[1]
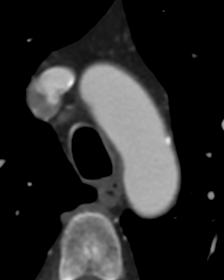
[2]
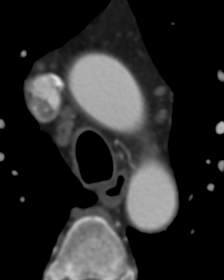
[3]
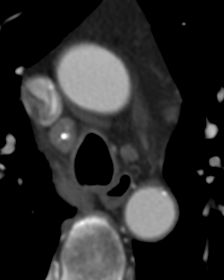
Axial CT angiogram series of the aorta from top to bottom.
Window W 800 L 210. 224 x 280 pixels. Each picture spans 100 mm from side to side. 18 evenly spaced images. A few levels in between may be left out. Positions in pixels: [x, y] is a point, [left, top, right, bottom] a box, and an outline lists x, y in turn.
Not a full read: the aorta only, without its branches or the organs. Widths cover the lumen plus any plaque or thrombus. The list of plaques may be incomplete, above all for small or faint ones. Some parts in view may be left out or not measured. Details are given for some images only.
Image 1. Aortic arch outline [96, 65, 116, 68, 136, 82, 151, 100, 163, 124, 164, 133, 172, 139, 170, 149, 178, 174, 176, 190, 170, 202, 155, 214, 139, 212, 129, 199, 125, 187, 123, 158, 99, 124, 92, 108, 84, 100, 81, 80, 86, 71]: no aneurysm, dissection or stenosis, seen along its length, about 25 mm in width. Calcified plaque: [167, 140].
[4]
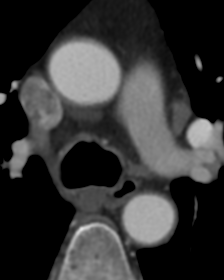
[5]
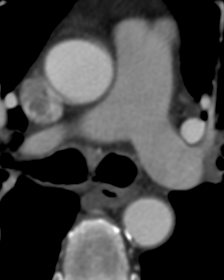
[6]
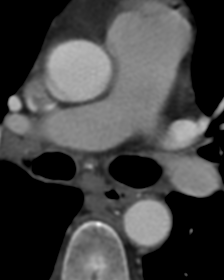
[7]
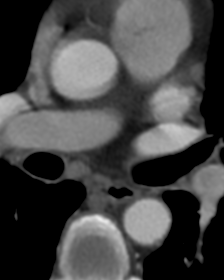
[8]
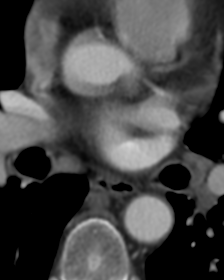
Image 7. Proximal ascending aorta outline [75, 41, 100, 43, 106, 46, 116, 59, 115, 71, 101, 91, 93, 96, 69, 97, 61, 93, 53, 82, 51, 62, 54, 52]: no aneurysm, dissection or stenosis, 30 x 26 mm. Descending thoracic aorta outline [138, 200, 157, 201, 169, 217, 167, 229, 152, 242, 137, 241, 126, 230, 125, 213]: no aneurysm, dissection or stenosis, about 20 mm across.
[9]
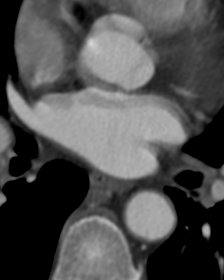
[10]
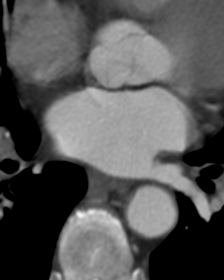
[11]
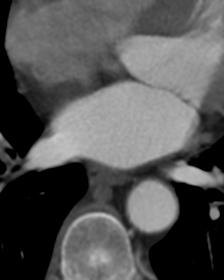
Image 11. Descending thoracic aorta outline [144, 182, 160, 183, 175, 201, 175, 216, 161, 229, 144, 230, 131, 220, 129, 197]: single lumen, without aneurysm or stenosis, measuring 22 by 21 mm.
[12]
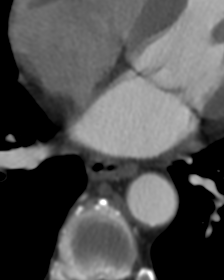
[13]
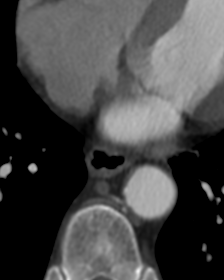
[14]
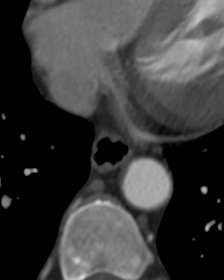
Image 12. Descending thoracic aorta outline [145, 174, 154, 174, 164, 179, 175, 195, 175, 209, 172, 215, 156, 226, 149, 226, 136, 218, 129, 208, 131, 186]: not aneurysmal, dissected or narrowed, diameter about 22 mm.
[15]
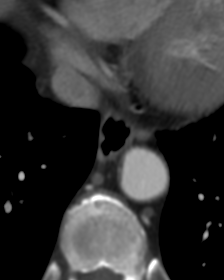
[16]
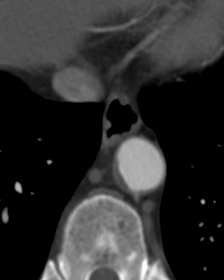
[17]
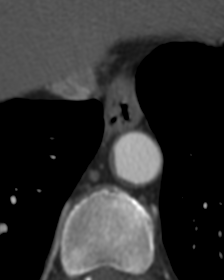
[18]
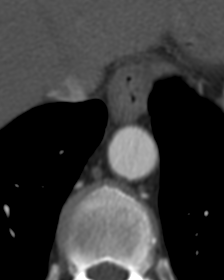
Image 15. Descending thoracic aorta outline [132, 149, 143, 149, 153, 153, 161, 161, 166, 171, 166, 183, 159, 193, 137, 199, 123, 188, 125, 158]: no aneurysm, dissection or stenosis, about 22 mm across.
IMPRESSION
No aneurysm, dissection or stenosis on these images. Atherosclerosis, with calcified plaque and non-calcified plaque or thrombus.